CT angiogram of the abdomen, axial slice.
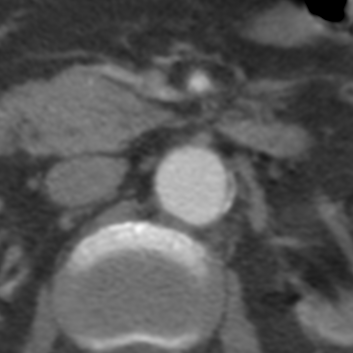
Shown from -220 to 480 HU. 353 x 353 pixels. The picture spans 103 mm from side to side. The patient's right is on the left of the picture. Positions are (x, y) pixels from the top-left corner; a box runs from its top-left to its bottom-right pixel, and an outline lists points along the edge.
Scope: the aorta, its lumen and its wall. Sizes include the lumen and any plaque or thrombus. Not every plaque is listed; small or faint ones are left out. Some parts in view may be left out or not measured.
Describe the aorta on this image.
Abdominal aorta outline (183, 148) (203, 148) (213, 153) (225, 172) (225, 186) (232, 193) (232, 206) (206, 223) (189, 223) (169, 212) (159, 200) (159, 167) (173, 151): not aneurysmal, dissected or narrowed, about 22 mm across. Patent lumen: near 280 HU.